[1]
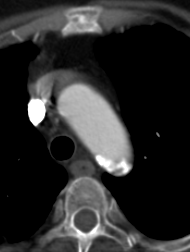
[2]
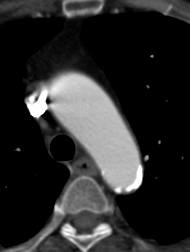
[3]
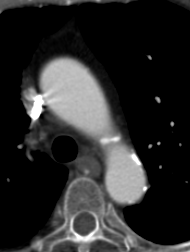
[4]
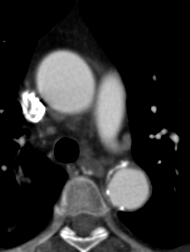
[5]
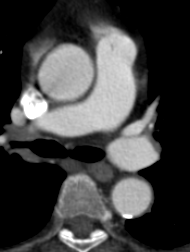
Consecutive axial CT angiogram images running from head to feet.
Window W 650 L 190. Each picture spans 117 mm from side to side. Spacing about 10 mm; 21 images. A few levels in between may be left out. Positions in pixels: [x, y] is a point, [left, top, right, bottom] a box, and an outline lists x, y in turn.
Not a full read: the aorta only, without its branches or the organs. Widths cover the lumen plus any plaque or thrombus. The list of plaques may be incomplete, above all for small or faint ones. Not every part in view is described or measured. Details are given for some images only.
Image 1. Aortic arch outline [72, 85, 86, 86, 97, 94, 108, 105, 121, 125, 127, 146, 126, 159, 129, 162, 129, 168, 123, 174, 112, 174, 105, 170, 69, 122, 69, 104, 65, 90]: not aneurysmal, dissected or narrowed, seen along its length, about 25 mm in width. Calcified plaque: [98, 158].
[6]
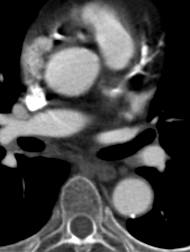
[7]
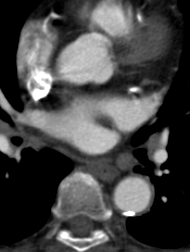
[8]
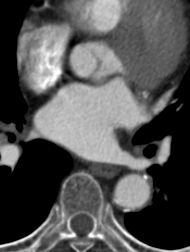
Image 8. Descending thoracic aorta [113, 171, 151, 210]: no aneurysm, dissection or stenosis, about 21 mm wide, cut at a slant. Patent lumen: [133, 190].
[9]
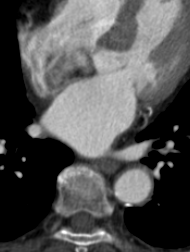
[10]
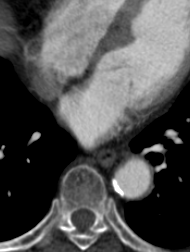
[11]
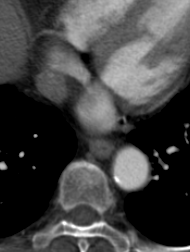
Image 9. Descending thoracic aorta [114, 165, 151, 204]: not aneurysmal, dissected or narrowed, diameter about 24 mm. Patent lumen: [133, 185]. Non-calcified wall material: [139, 167], on the anterior side.
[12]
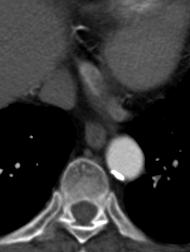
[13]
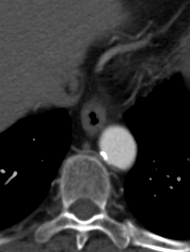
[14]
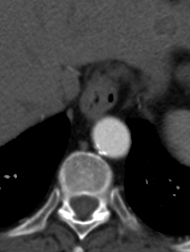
Image 12. Descending thoracic aorta [107, 138, 141, 178]: no aneurysm, dissection or stenosis, short axis about 22 mm (oblique cut). Calcified plaque: [119, 176], on the right posterior side.
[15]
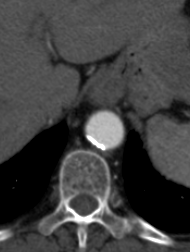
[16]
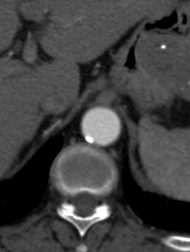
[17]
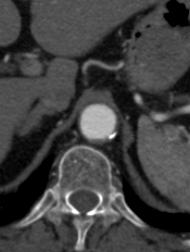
Image 16. Aorta [82, 109, 118, 145]: no aneurysm, dissection or stenosis, 23 x 23 mm. Calcified plaque: [89, 139], on the right posterior side.
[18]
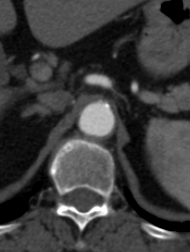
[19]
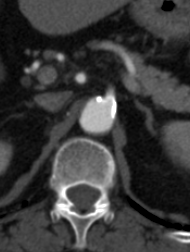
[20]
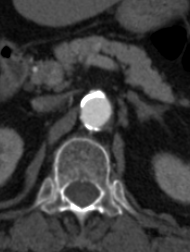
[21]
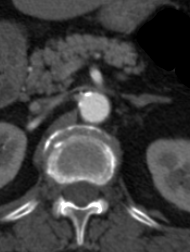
Image 19. Aorta [81, 96, 115, 132]: no aneurysm, dissection or stenosis, short axis about 19 mm (oblique cut). Calcified plaque: [99, 99], on the anterior side; [113, 109], on the left anterior side.
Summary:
No dissection or stenosis on these images. Atherosclerosis, with calcified and non-calcified wall material.